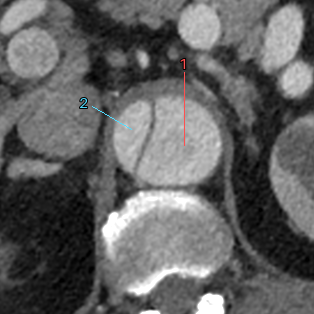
Transverse CT angiography image through the aorta.
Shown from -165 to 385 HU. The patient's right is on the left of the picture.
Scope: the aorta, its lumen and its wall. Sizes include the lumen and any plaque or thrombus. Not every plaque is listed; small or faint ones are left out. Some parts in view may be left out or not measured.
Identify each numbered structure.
1. False lumen of the aorta.
2. True lumen of the aorta.
Dissection of the aorta.